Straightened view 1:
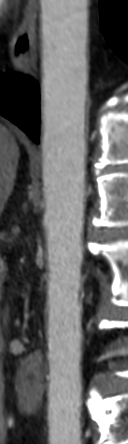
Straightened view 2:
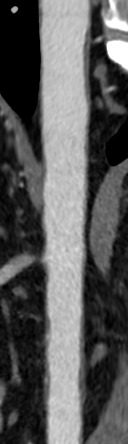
CT angiogram: the aorta straightened along its center line, two perpendicular views.
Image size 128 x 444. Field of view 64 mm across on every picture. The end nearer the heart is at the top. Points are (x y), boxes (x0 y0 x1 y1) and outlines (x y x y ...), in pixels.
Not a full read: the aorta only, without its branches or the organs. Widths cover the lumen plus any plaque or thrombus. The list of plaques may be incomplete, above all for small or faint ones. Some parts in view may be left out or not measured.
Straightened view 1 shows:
Aorta from the descending thoracic part to the abdominal part (40 0 87 443): no aneurysm, dissection or stenosis, up to about 22 mm wide on this picture.
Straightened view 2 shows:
Aorta from the descending thoracic part to the abdominal part (41 0 91 443): not aneurysmal, dissected or narrowed, up to about 24 mm wide on this picture.
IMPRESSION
No aneurysm, dissection or stenosis here.